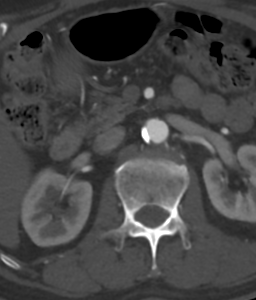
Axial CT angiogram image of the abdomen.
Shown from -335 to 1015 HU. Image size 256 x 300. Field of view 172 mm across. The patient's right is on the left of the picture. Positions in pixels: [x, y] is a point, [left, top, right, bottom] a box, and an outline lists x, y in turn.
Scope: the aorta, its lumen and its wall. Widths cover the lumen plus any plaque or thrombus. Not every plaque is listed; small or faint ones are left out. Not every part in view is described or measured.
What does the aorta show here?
Abdominal aorta: outline [151, 119, 162, 121, 167, 127, 167, 135, 160, 142, 148, 142, 142, 135, 142, 127]
- finding: not aneurysmal, dissected or narrowed
- size: diameter about 17 mm
- lumen: [158, 130], near 620 HU
- wall calcification: [144, 133], along the right wall